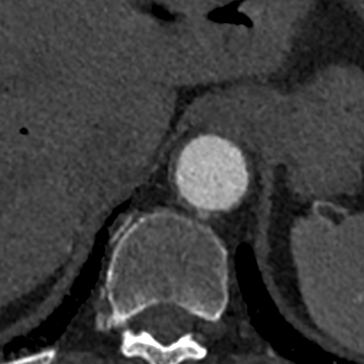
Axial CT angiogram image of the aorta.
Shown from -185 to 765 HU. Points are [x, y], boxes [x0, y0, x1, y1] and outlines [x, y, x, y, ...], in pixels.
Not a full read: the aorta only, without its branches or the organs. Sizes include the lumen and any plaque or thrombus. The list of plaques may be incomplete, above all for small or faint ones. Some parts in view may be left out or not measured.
Aorta:
Aorta outline [200, 136, 216, 136, 242, 157, 246, 185, 226, 208, 196, 206, 182, 194, 177, 183, 182, 152]: not aneurysmal, dissected or narrowed. Patent lumen: about 450 HU.
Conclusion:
No aneurysm, dissection or stenosis here.